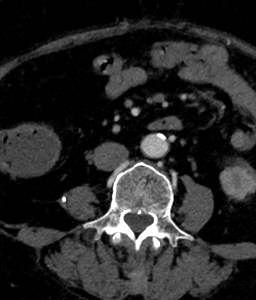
Transverse CT angiogram image through the abdomen.
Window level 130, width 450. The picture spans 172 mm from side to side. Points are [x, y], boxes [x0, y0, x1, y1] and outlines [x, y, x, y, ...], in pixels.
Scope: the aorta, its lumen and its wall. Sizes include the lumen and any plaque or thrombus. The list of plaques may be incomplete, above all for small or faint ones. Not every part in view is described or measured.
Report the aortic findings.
Abdominal aorta: outline [156, 133, 160, 133, 164, 137, 167, 143, 167, 149, 160, 156, 150, 158, 143, 153, 141, 143, 146, 136]
- finding: not aneurysmal, dissected or narrowed
- size: diameter about 18 mm
- calcified plaque: [161, 136], on the left anterior side